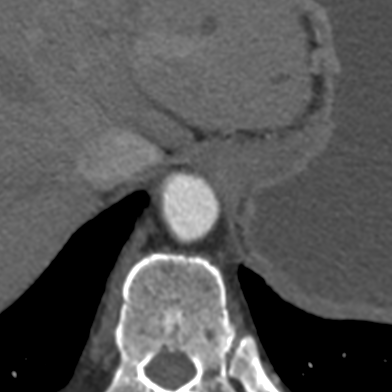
Axial CT angiography image of the aorta.
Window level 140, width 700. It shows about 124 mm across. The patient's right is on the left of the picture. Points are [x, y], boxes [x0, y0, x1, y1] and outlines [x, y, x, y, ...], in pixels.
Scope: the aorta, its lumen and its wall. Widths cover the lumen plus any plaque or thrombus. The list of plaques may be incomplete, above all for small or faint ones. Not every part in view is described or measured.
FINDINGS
Aorta [164, 173, 216, 238]: not aneurysmal, dissected or narrowed, about 17 mm wide, cut at a slant.
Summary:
No aneurysm, dissection or stenosis here.